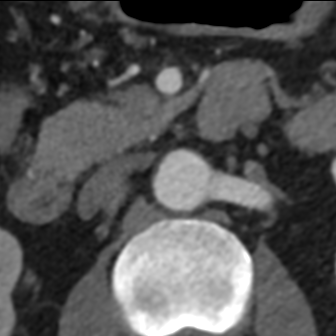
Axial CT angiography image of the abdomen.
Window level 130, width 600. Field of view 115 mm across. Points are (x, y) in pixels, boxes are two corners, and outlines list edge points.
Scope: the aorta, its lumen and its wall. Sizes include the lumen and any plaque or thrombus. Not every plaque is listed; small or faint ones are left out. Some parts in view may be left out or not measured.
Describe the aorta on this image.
Abdominal aorta: (156, 151)-(224, 209)
- finding: not aneurysmal, dissected or narrowed
- size: measuring 23 by 20 mm